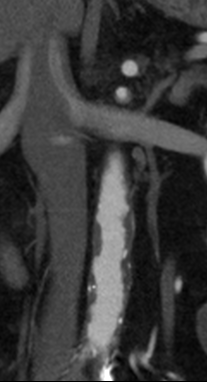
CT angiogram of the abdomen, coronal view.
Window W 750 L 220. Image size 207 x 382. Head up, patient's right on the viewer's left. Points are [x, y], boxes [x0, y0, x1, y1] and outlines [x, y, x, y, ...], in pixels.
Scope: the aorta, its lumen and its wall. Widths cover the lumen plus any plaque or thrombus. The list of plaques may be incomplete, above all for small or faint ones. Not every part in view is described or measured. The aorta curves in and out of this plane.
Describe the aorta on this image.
Abdominal aorta outline [110, 150, 121, 150, 119, 166, 128, 176, 131, 218, 136, 225, 129, 233, 131, 273, 129, 287, 124, 289, 126, 301, 116, 346, 114, 351, 91, 355, 79, 350, 89, 337, 84, 329, 91, 301, 87, 294, 89, 260, 98, 190, 106, 169, 112, 166, 105, 161]: single lumen, without aneurysm or stenosis. Lumen: outline [113, 160, 128, 207, 119, 218, 124, 230, 118, 268, 121, 308, 105, 350, 96, 347, 93, 351, 88, 335, 91, 307, 98, 298, 93, 266, 106, 237, 98, 213, 103, 182]. Non-calcified plaque or thrombus: [98, 242]; [125, 269]; [127, 221].